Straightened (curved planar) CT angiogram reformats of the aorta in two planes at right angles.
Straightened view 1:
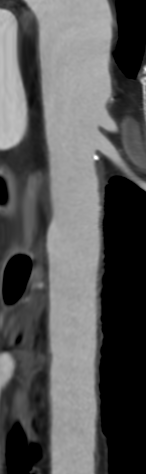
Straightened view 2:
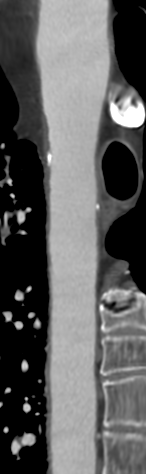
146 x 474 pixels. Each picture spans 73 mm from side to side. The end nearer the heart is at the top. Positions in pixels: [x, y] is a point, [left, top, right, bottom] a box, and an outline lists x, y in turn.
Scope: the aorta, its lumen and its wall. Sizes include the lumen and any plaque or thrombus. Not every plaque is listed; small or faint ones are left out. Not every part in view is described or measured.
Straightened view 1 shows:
Aorta from the ascending part to the descending thoracic part outline [25, 0, 106, 0, 112, 16, 107, 66, 112, 98, 104, 106, 115, 127, 112, 130, 98, 128, 110, 147, 108, 154, 101, 152, 94, 164, 100, 207, 97, 221, 100, 248, 95, 287, 93, 473, 52, 473, 47, 235, 54, 209, 51, 157, 43, 109, 39, 22]: slightly wide in the ascending part (borderline), with no dissection or stenosis, up to about 36 mm wide on this picture. Wall calcification: [95, 156].
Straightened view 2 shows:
Aorta from the ascending part to the descending thoracic part [36, 0, 109, 473]: borderline in width in the ascending part, below aneurysm size; no dissection or stenosis, up to about 36 mm wide on this picture. Wall calcification: [49, 157].
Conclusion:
Borderline calibre of the ascending aorta. Atherosclerosis, with aortic wall calcification.